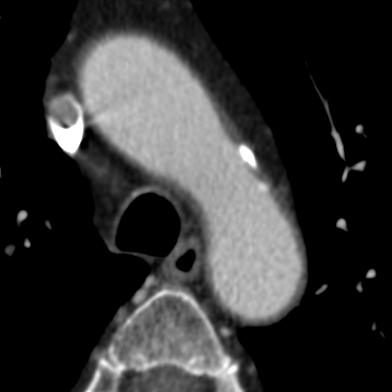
Transverse CT angiography image through the upper chest.
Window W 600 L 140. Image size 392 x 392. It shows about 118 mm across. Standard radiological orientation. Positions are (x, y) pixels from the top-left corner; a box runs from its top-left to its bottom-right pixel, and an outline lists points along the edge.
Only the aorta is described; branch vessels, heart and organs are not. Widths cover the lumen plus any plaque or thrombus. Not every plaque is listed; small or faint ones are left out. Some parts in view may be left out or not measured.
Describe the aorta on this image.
Aortic arch: outline (119, 35) (149, 39) (179, 61) (208, 72) (218, 84) (251, 151) (282, 186) (298, 224) (302, 270) (295, 293) (275, 315) (249, 320) (221, 301) (214, 290) (208, 262) (208, 226) (190, 197) (171, 178) (148, 171) (122, 151) (90, 119) (81, 93) (81, 66) (98, 43)
- finding: single lumen, without aneurysm or stenosis
- size: seen along its length, about 33 mm in width
- non-calcified wall material: outline (192, 65) (208, 72) (218, 84) (242, 133) (241, 140) (233, 142) (225, 132) (210, 97) (199, 79) (190, 73); outline (258, 160) (282, 186) (298, 224) (296, 232) (271, 194) (270, 184) (254, 175)
- calcified plaque: (248, 155)